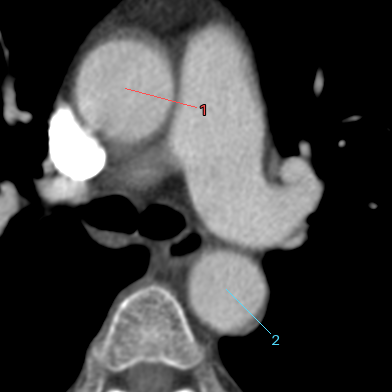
Transverse CT angiography image through the chest.
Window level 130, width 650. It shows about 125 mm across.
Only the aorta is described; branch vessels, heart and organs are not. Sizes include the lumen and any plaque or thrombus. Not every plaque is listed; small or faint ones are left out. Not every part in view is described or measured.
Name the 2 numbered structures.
1. Contrast-filled lumen of the ascending aorta.
2. Contrast-filled lumen of the descending aorta.
No aneurysm, dissection or stenosis here.